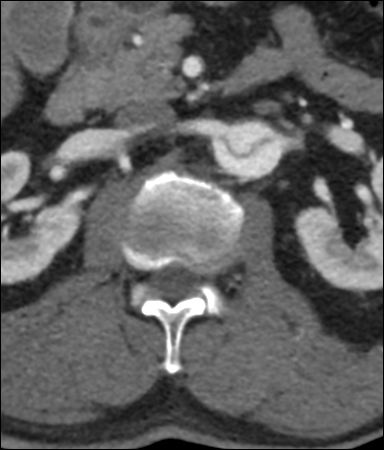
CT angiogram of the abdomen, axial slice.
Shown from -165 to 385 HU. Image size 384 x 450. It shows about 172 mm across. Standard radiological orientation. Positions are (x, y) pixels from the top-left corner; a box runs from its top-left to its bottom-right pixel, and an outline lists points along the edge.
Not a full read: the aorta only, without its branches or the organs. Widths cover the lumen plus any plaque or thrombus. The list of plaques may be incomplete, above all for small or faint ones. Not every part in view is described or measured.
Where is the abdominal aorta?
(215, 123)-(281, 176).
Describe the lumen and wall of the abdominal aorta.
True lumen: (242, 137), on the anterior side. False lumen: (259, 163), along the posterior wall, near 290 HU.
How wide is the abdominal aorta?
30 x 24 mm.
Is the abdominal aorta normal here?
Dissection, with two lumens.